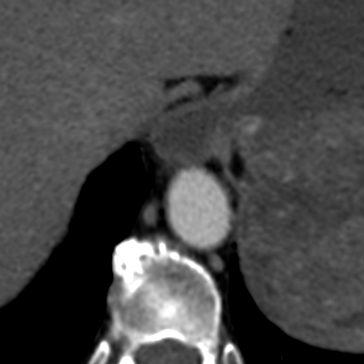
Axial CT angiogram image of the aorta.
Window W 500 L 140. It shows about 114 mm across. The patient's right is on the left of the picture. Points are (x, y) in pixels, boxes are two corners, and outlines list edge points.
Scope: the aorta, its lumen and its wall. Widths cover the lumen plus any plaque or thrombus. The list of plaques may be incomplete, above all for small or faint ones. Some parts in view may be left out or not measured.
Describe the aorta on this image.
Aorta (168, 169)-(229, 247): single lumen, without aneurysm or stenosis, short axis about 19 mm (oblique cut).